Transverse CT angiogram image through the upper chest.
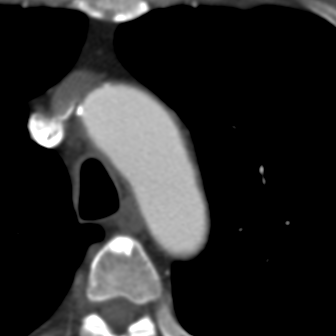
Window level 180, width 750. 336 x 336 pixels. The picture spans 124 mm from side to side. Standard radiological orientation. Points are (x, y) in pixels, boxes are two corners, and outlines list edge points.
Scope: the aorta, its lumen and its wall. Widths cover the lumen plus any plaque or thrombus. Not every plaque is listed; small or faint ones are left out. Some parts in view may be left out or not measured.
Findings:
Aortic arch outline (103, 81) (144, 92) (173, 119) (193, 168) (205, 215) (202, 242) (192, 252) (171, 252) (152, 235) (130, 182) (89, 136) (81, 112) (92, 92): not aneurysmal, dissected or narrowed, seen along its length, about 27 mm in width.
IMPRESSION
No aneurysm, dissection or stenosis here.